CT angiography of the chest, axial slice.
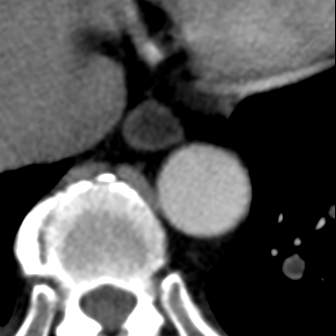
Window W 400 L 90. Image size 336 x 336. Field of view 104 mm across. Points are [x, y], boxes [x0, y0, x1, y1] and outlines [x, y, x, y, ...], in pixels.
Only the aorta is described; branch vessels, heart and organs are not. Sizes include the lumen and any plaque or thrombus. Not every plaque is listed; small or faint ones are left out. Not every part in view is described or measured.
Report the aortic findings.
Descending thoracic aorta: [160, 146, 246, 232]
- finding: not aneurysmal, dissected or narrowed
- size: measuring 28 by 26 mm